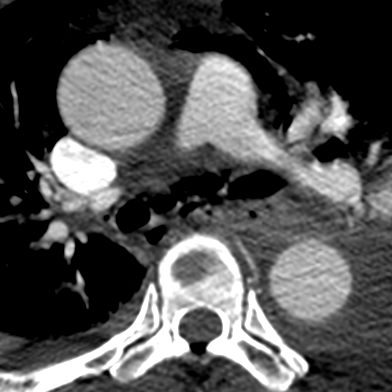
Transverse CT angiography image through the chest.
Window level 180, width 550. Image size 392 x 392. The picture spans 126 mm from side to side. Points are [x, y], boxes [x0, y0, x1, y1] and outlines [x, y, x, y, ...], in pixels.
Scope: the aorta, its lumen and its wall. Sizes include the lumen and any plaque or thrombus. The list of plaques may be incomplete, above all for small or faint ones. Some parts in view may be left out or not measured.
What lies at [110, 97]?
Patent lumen of the ascending aorta.
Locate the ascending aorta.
[58, 43, 163, 148].
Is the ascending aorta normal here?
Not aneurysmal, dissected or narrowed.
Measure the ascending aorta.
Diameter about 34 mm.
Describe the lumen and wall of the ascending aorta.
Patent lumen: about 260 HU.
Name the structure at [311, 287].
Patent lumen of the descending thoracic aorta.
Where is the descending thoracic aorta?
[270, 247, 350, 321].
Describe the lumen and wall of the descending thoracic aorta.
Patent lumen: about 280 HU.
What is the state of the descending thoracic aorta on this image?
Not aneurysmal, dissected or narrowed.
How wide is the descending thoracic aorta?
About 25 mm across.